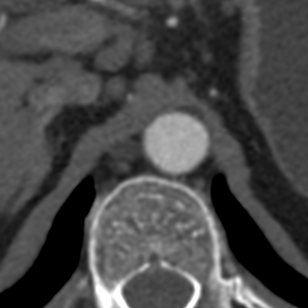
CT angiography of the aorta, axial slice.
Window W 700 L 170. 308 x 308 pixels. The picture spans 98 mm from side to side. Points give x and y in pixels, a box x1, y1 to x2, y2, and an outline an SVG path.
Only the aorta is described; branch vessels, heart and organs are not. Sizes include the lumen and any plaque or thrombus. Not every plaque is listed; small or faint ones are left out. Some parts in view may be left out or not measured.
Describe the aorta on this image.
Aorta: x1=148 y1=114 x2=206 y2=170
- finding: normal
- size: diameter about 19 mm